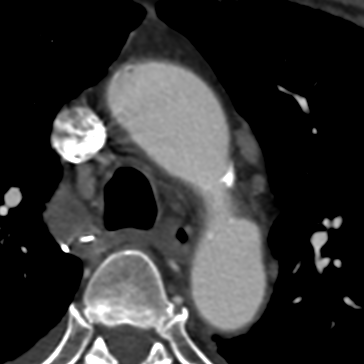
Axial CT angiography image of the upper chest.
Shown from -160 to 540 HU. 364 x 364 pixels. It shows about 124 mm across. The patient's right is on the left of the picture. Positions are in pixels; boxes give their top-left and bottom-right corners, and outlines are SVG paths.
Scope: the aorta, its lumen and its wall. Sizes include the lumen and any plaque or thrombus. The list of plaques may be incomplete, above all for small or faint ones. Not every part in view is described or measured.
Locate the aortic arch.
Outline M131 58L182 68L209 90L221 109L227 131L225 161L231 166L225 190L229 210L256 227L264 274L260 302L236 328L213 324L201 314L193 296L195 258L210 222L206 197L190 181L158 163L112 113L110 79Z.
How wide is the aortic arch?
Seen along its length, about 30 mm in width.
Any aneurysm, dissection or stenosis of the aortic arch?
Not aneurysmal, dissected or narrowed.
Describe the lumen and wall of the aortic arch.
Contrast-filled lumen: about 280 HU. Calcified plaque: (x=228, y=177).